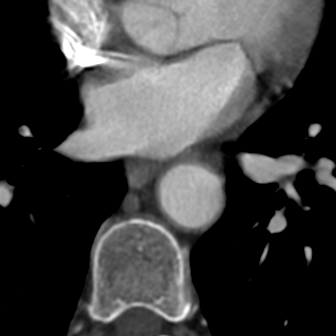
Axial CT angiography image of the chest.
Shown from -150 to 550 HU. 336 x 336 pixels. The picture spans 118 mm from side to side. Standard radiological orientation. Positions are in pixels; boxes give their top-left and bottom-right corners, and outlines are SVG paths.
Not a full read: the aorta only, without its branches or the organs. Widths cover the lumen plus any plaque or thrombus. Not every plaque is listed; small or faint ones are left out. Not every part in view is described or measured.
Aorta:
Descending aorta x1=160 y1=165 x2=220 y2=227: single lumen, without aneurysm or stenosis, 23 x 21 mm. Patent lumen: near 310 HU.
Conclusion:
No aneurysm, dissection or stenosis here.